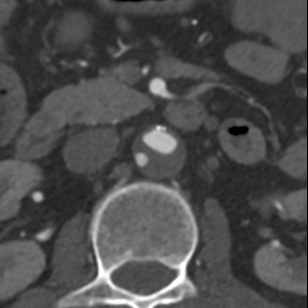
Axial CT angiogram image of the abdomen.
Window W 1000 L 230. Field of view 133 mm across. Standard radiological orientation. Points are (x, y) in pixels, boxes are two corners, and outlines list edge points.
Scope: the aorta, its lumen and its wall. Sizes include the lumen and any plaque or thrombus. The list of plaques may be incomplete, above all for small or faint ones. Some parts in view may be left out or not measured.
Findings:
Abdominal aorta outline (154, 126) (172, 129) (182, 139) (185, 147) (182, 163) (169, 175) (150, 175) (136, 162) (136, 142): dissection, diameter about 22 mm. True lumen: outline (149, 131) (155, 132) (157, 136) (162, 132) (171, 134) (177, 140) (174, 150) (165, 155) (149, 147) (142, 140) (142, 136), on the anterior side, near 460 HU. False lumen: (156, 164), along the posterior wall, about 50 HU.
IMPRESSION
Dissection of the abdominal aorta.